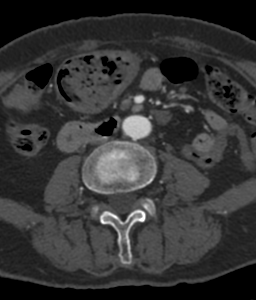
Transverse CT angiogram image through the abdomen.
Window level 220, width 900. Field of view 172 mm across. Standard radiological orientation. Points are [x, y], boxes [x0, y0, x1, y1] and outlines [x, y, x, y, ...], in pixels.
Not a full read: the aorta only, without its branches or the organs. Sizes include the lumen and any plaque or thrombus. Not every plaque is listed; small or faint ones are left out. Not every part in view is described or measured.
FINDINGS
Abdominal aorta [123, 116, 150, 138]: single lumen, without aneurysm or stenosis, 19 x 15 mm. Contrast-filled lumen: about 440 HU.
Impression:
No aneurysm, dissection or stenosis here.